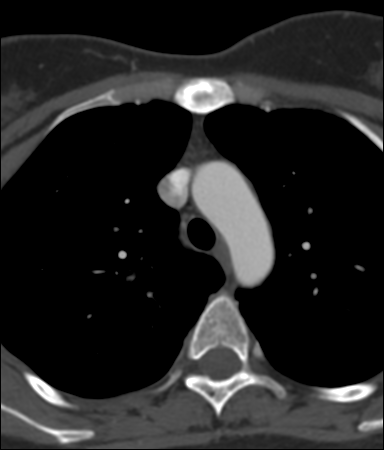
Transverse CT angiogram image through the upper chest.
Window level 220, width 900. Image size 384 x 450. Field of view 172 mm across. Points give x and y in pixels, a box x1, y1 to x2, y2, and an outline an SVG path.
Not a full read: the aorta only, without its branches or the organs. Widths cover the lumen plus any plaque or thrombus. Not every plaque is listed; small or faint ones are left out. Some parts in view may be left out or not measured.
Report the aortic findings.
Aortic arch outline M210 164L227 165L242 179L266 225L270 263L264 274L253 282H244L239 278L227 239L195 200V177Z: normal, seen along its length, about 22 mm in width. Lumen: near 370 HU.